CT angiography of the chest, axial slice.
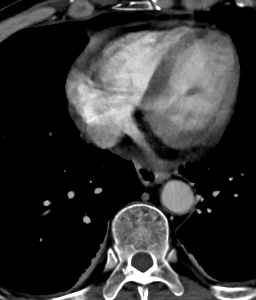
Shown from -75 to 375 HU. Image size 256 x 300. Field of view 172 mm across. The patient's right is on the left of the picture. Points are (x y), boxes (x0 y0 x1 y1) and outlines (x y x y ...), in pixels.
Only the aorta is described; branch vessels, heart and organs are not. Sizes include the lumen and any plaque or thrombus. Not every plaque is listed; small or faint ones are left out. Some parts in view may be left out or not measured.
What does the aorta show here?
Descending aorta (162 182 192 211): single lumen, without aneurysm or stenosis, measuring 22 by 19 mm.